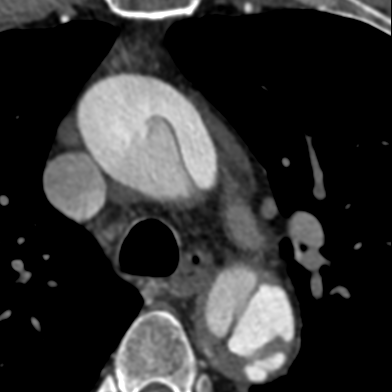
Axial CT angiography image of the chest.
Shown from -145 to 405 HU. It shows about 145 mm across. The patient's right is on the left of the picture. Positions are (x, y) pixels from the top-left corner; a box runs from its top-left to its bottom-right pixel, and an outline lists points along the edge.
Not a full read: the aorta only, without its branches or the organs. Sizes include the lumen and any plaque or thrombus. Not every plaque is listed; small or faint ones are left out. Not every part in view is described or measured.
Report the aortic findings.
[{"segment": "ascending aorta", "location": "outline (120, 76) (158, 81) (191, 105) (204, 125) (215, 153) (215, 174) (207, 188) (194, 186) (186, 193) (154, 195) (117, 179) (96, 160) (81, 133) (80, 107) (96, 85)", "finding": "dissection", "size": "short axis about 38 mm (oblique cut)", "true lumen": "outline (160, 122) (173, 138) (178, 163) (188, 181) (186, 193) (154, 195) (112, 174) (114, 169) (125, 164) (123, 158) (133, 154) (152, 133) (153, 126), on the posterior side, about 230 HU", "false lumen": "(115, 117), on the right anterior side, near 280 HU"},
{"segment": "descending aorta", "location": "outline (240, 267) (251, 267) (269, 274) (284, 291) (293, 318) (293, 349) (286, 363) (262, 380) (233, 377) (221, 371) (212, 362) (199, 338) (196, 307) (203, 289) (222, 272)", "finding": "dissected, with a true and a false lumen", "size": "about 36 mm wide, cut at a slant", "true lumen": "(229, 293), on the right anterior side", "false lumen": "outline (262, 283) (284, 291) (293, 318) (293, 336) (285, 340) (276, 335) (257, 350) (258, 359) (282, 352) (284, 362) (269, 371) (262, 380) (250, 380) (245, 367) (254, 358) (230, 351) (228, 342) (234, 340) (236, 325) (248, 311) (247, 306) (257, 297), along the left wall, about 330 HU", "non-calcified plaque or thrombus": "outline (208, 284) (212, 286) (206, 301) (206, 324) (209, 331) (220, 338) (227, 332) (232, 320) (237, 319) (227, 340) (227, 349) (252, 359) (244, 367) (245, 378) (221, 371) (212, 362) (199, 338) (196, 307), on the right posterior side; outline (254, 269) (269, 274) (276, 283) (262, 282) (257, 285), on the anterior side; outline (276, 336) (294, 342) (289, 357) (286, 358) (282, 351) (276, 351) (259, 358) (258, 351), on the left posterior side"}]
The ascending aorta is involved: Stanford type A.